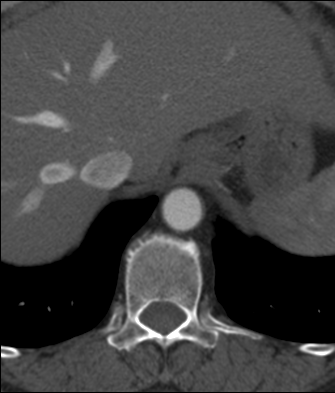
CT angiography of the aorta, axial slice.
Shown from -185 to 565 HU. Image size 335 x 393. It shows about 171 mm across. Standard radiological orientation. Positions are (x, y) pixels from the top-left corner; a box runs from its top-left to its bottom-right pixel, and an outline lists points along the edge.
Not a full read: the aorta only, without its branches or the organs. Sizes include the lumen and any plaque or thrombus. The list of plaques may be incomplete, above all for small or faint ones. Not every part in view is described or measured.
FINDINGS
Aorta (162, 189)-(201, 230): not aneurysmal, dissected or narrowed, about 21 mm across. Patent lumen: about 270 HU.
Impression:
No aneurysm, dissection or stenosis here.